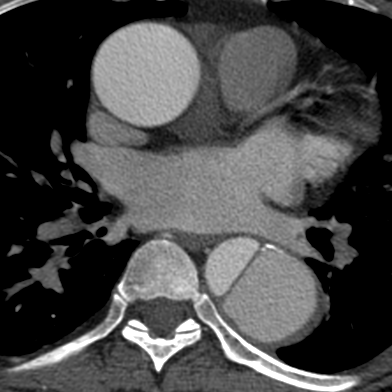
Transverse CT angiography image through the chest.
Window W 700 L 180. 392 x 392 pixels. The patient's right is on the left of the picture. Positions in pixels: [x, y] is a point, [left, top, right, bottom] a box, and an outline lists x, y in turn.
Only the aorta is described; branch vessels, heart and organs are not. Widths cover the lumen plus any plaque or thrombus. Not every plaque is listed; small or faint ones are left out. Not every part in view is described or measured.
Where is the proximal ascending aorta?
Outline [133, 24, 162, 24, 175, 29, 192, 45, 199, 62, 198, 87, 185, 109, 173, 119, 151, 127, 134, 125, 110, 112, 102, 104, 93, 82, 93, 66, 100, 47, 119, 29].
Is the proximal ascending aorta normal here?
No dissection or stenosis seen.
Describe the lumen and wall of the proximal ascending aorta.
Lumen: near 290 HU.
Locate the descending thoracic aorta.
Outline [236, 237, 250, 237, 280, 247, 307, 267, 316, 283, 317, 304, 310, 322, 298, 334, 287, 340, 267, 343, 241, 331, 234, 320, 223, 313, 220, 299, 207, 286, 204, 267, 209, 253, 216, 246].
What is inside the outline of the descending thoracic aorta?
True lumen: outline [236, 237, 256, 239, 261, 248, 229, 297, 229, 303, 221, 309, 223, 297, 216, 297, 207, 286, 204, 276, 206, 261, 216, 246], along the right anterior wall. False lumen: [282, 306], on the left posterior side, about 220 HU. Calcified plaque: [269, 246], along the anterior wall.
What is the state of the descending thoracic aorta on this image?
Dissection, with two lumens.